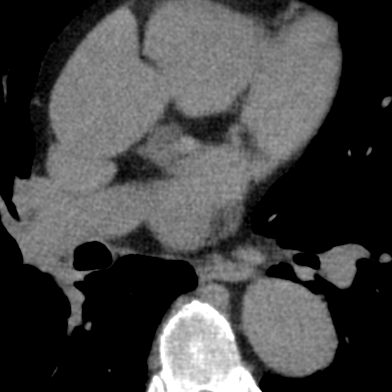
CT of the chest, axial slice.
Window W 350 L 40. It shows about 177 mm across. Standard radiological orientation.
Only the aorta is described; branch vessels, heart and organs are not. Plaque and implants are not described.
The image passes through the ascending aorta and descending thoracic aorta.
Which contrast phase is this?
This is an unenhanced scan. The aortic blood measures about 50 HU.
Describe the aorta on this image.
No significant aortic disease.